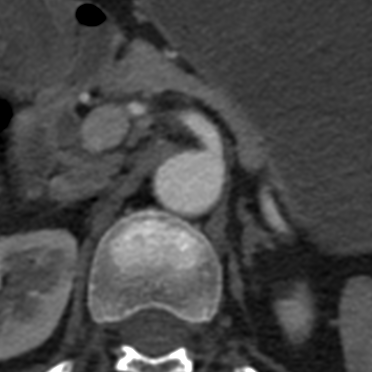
Axial CT angiogram image of the abdomen.
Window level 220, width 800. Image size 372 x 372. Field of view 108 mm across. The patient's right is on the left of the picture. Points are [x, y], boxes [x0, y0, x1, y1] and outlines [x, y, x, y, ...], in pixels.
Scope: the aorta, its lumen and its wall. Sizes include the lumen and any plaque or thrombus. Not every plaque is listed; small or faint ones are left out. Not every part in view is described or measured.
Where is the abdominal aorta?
[154, 150, 224, 213].
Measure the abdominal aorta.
Measuring 21 by 19 mm.
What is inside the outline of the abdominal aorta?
Patent lumen: about 310 HU.
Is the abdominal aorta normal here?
No aneurysm, dissection or stenosis.